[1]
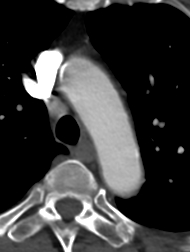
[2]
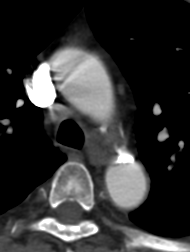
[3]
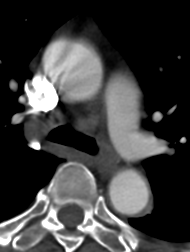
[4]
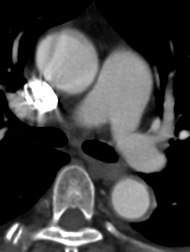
CT angiogram of the aorta, axial stack going downward.
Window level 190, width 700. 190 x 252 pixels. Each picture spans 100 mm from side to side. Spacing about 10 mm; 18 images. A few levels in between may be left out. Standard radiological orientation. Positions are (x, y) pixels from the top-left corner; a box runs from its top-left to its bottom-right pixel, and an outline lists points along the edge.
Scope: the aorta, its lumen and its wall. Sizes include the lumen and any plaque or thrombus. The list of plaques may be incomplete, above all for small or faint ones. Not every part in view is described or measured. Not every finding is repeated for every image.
Image 4. Ascending aorta (37, 31)-(97, 91): not aneurysmal, dissected or narrowed, 34 x 29 mm. Descending aorta (113, 180)-(148, 218): not aneurysmal, dissected or narrowed, 21 x 19 mm.
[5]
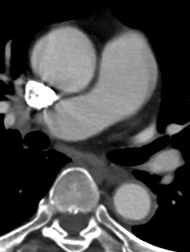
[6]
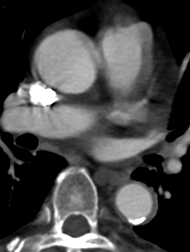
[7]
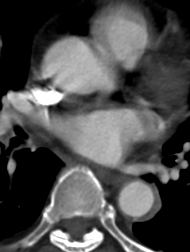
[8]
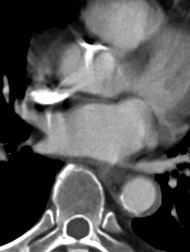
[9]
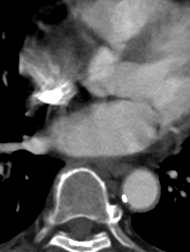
Image 6. Ascending aorta (37, 31)-(94, 92): not aneurysmal, dissected or narrowed, 34 x 30 mm. Descending aorta (117, 184)-(150, 223): not aneurysmal, dissected or narrowed, 21 x 18 mm. Calcified plaque: (138, 221), along the posterior wall.
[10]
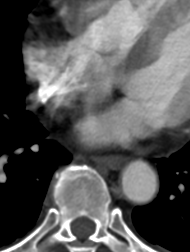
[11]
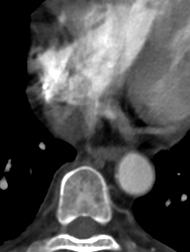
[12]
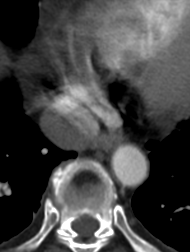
Image 12. Descending aorta (113, 147)-(145, 184): no aneurysm, dissection or stenosis, measuring 21 by 17 mm.
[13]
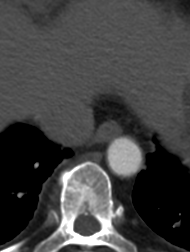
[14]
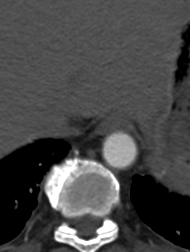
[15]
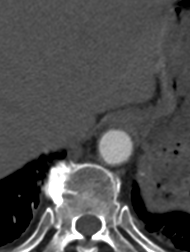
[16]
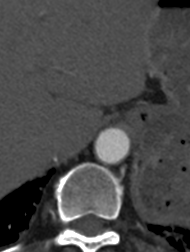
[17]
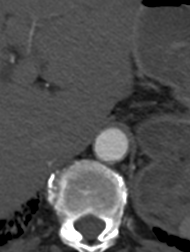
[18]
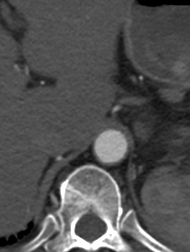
Image 16. Aorta (97, 129)-(127, 161): no aneurysm, dissection or stenosis, 18 x 16 mm.
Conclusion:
No aneurysm, dissection or stenosis on these images. Atherosclerosis, with calcified plaque.